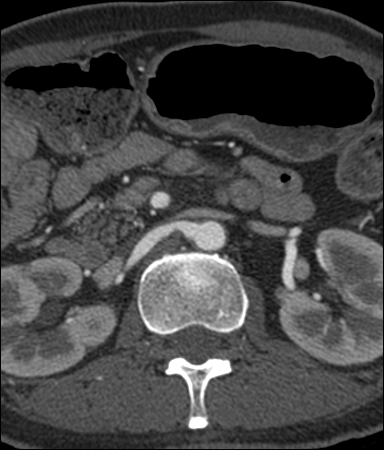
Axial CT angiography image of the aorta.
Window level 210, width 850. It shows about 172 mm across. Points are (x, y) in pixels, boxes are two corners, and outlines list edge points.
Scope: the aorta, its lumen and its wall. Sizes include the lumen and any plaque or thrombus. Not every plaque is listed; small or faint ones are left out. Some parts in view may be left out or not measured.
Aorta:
Aorta (186, 222)-(222, 249): not aneurysmal, dissected or narrowed, short axis about 12 mm (oblique cut).
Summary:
No aneurysm, dissection or stenosis here.